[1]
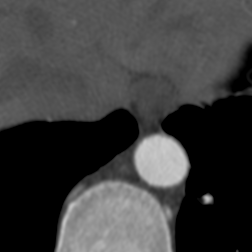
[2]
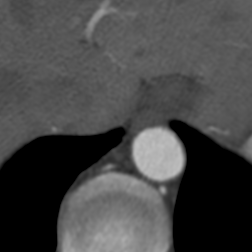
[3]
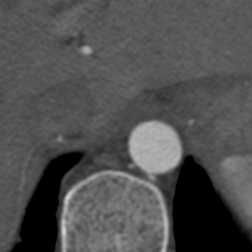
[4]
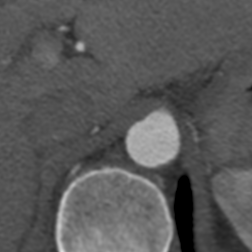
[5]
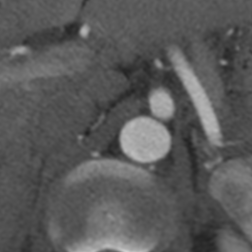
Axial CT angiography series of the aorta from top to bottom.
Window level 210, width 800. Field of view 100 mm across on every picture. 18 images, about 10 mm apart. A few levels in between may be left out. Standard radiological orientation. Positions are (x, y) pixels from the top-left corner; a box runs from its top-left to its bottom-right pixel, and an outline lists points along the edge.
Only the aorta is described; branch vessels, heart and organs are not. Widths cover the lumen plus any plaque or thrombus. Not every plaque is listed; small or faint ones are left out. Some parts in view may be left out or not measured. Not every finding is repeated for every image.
Image 2. Aorta (133, 128)-(182, 179): not aneurysmal, dissected or narrowed, diameter about 20 mm.
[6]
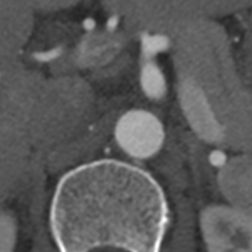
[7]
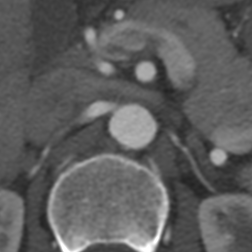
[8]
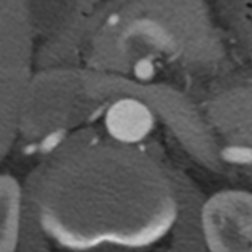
Image 8. Abdominal aorta (107, 99)-(150, 140): not aneurysmal, dissected or narrowed, diameter about 17 mm.
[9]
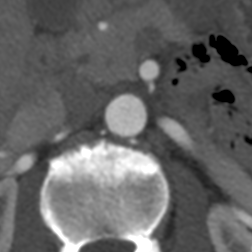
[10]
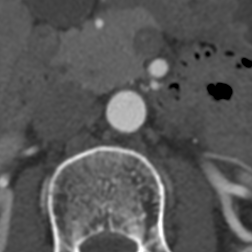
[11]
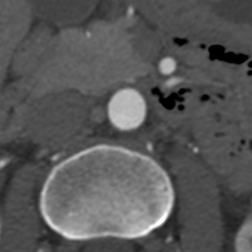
Image 10. Abdominal aorta (107, 91)-(144, 130): no aneurysm, dissection or stenosis, 16 x 15 mm.
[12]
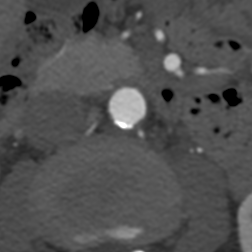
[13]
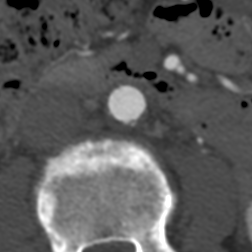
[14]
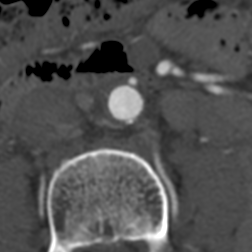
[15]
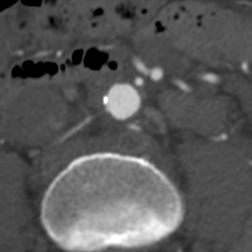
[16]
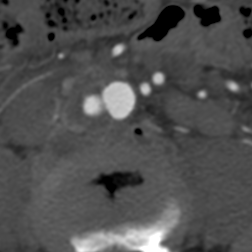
Image 13. Abdominal aorta (109, 85)-(145, 127): not aneurysmal, dissected or narrowed, diameter about 16 mm. Lumen: (127, 103). Non-calcified wall material: (117, 122), along the right posterior wall.
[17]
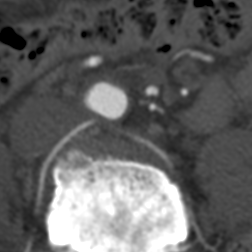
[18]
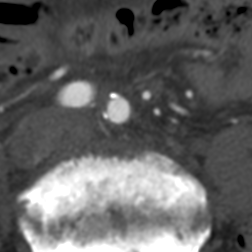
Image 18. Right iliac artery (69, 82)-(93, 106): no aneurysm, dissection or stenosis, measuring 11 by 10 mm. Left iliac artery (97, 94)-(128, 122): not aneurysmal, dissected or narrowed, short axis about 11 mm (oblique cut). Lumen: (117, 106). Non-calcified wall material: (105, 102), on the right anterior side. Wall calcification: (113, 95), on the anterior side.
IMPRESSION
No aneurysm, dissection or stenosis on these images. Atherosclerosis, with calcified plaque and non-calcified plaque or thrombus.